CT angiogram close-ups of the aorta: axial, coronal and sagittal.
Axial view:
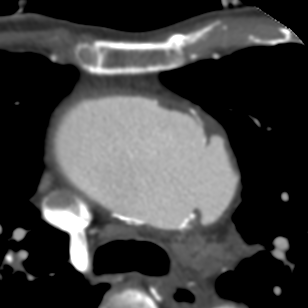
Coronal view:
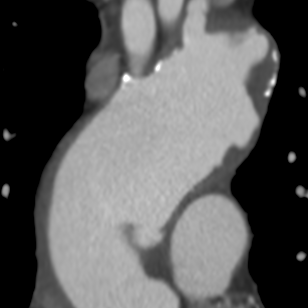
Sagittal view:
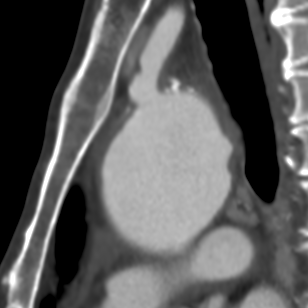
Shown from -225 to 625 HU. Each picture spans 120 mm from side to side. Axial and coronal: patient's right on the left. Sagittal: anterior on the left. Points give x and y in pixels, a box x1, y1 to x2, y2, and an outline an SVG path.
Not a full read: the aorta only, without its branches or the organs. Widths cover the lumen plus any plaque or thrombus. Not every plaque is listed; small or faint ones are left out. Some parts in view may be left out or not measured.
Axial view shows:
Ascending aorta outline M149 94L166 103L190 105L218 129L223 139L235 187L228 205L212 222L172 231H149L127 224L90 198L59 163V127L82 101L114 96L144 98Z: aneurysm, about 50 mm wide, cut at a slant. Non-calcified wall material: outline M160 103H178L183 111L164 109Z, on the left anterior side; outline M198 112L218 129L219 135L207 139Z, on the left anterior side. Wall calcification: (x=122, y=217), along the posterior wall; (x=183, y=224), on the left posterior side.
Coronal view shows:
Aorta from the ascending part to the arch x1=35 y1=15 x2=278 y2=307: aneurysmal, greatest width here about 52 mm. Non-calcified wall material: (x=232, y=25); (x=257, y=77). Wall calcification: (x=126, y=78); (x=158, y=67).
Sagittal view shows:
Ascending aorta outline M160 70L213 93L208 100L223 112L213 116L227 118L217 123L228 128L222 135L236 154L229 156L236 163L232 203L183 248L160 252L113 244L132 240L106 221L98 170L113 122L137 104L127 92Z: aneurysm, greatest width here about 49 mm. Non-calcified wall material: (x=163, y=79); (x=204, y=94). Wall calcification: (x=175, y=86).
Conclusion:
Aneurysm of the ascending aorta and aortic arch. Calcified plaque and non-calcified plaque or thrombus.